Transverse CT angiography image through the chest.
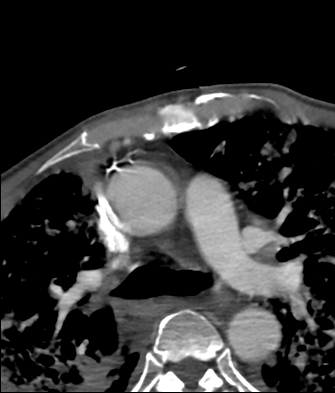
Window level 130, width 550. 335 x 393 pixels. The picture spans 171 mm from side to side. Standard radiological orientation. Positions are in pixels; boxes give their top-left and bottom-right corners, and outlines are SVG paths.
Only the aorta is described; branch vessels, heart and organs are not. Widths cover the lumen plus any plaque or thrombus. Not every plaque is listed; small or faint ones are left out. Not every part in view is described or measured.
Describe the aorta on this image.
Ascending aorta: x1=103 y1=166 x2=176 y2=235
- finding: slightly wide (borderline), with no dissection or stenosis
- size: about 37 mm across
Descending aorta: x1=228 y1=309 x2=279 y2=359
- finding: not aneurysmal, dissected or narrowed
- size: measuring 27 by 26 mm